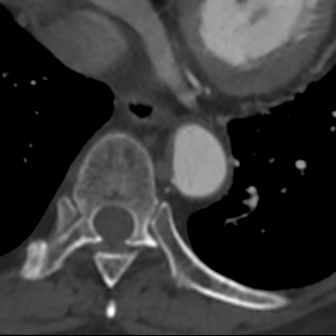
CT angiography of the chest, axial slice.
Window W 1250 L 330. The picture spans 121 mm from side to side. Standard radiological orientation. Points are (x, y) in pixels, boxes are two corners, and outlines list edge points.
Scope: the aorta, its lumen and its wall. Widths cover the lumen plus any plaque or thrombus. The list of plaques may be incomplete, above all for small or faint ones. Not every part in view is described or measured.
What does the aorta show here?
Descending aorta: (164, 125)-(226, 195)
- finding: no aneurysm, dissection or stenosis
- size: about 22 mm wide, cut at a slant
- patent lumen: about 470 HU